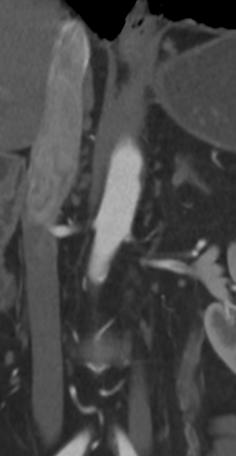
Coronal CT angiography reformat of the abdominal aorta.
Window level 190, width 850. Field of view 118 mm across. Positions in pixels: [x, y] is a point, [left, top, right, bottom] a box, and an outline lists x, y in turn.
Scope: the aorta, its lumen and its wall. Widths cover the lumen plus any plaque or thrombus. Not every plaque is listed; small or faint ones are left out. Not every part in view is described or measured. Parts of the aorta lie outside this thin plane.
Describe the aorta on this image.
Abdominal aorta outline [122, 141, 131, 141, 137, 149, 141, 164, 145, 166, 145, 186, 139, 188, 128, 234, 117, 243, 105, 263, 101, 277, 92, 277, 91, 265, 96, 236, 95, 220, 106, 191, 111, 159, 115, 149]: no aneurysm, dissection or stenosis, up to about 18 mm wide on this picture. Non-calcified plaque or thrombus: [142, 177], about 30 HU.